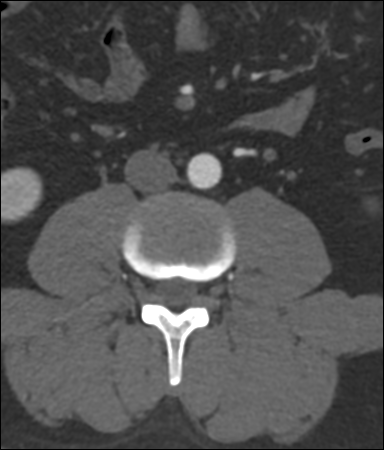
CT angiogram of the abdomen, axial slice.
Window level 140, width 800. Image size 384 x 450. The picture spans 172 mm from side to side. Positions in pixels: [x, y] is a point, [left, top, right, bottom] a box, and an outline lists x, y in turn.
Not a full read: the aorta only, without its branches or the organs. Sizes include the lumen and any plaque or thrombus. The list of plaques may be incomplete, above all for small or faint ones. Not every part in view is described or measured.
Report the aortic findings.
Abdominal aorta [189, 155, 219, 186]: unremarkable, about 14 mm across.